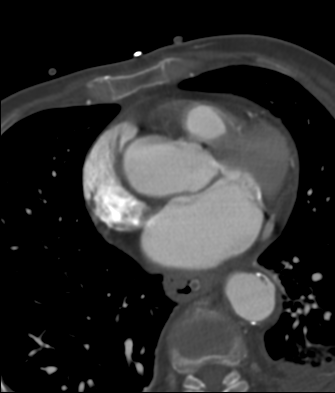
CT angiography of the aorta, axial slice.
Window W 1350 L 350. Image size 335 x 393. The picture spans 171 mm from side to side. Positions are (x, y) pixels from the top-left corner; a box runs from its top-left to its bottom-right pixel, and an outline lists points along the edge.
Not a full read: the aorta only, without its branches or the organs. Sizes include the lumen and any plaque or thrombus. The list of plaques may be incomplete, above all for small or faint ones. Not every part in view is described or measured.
FINDINGS
Aorta (225, 271)-(279, 325): no aneurysm, dissection or stenosis, about 25 mm wide, cut at a slant. Non-calcified wall material: outline (276, 293) (279, 295) (278, 311) (265, 324) (257, 325) (257, 321) (263, 320) (274, 308), along the left posterior wall, about 30 HU. Calcified plaque: (253, 322), on the posterior side; (258, 274), on the anterior side.
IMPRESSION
No aneurysm, dissection or stenosis here. Atherosclerosis, with calcified and non-calcified wall material.